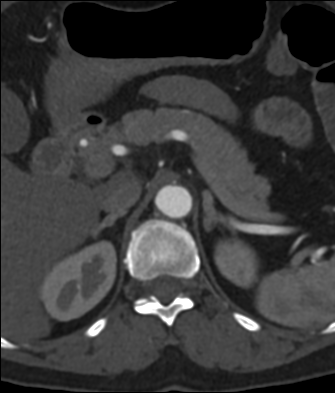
CT angiogram of the aorta, axial slice.
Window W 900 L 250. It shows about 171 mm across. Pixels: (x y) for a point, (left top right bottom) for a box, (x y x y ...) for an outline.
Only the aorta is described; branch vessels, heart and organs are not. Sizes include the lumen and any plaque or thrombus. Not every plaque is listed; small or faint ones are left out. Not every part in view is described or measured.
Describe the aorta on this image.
Aorta: (156 186 190 216)
- finding: unremarkable
- size: measuring 19 by 16 mm